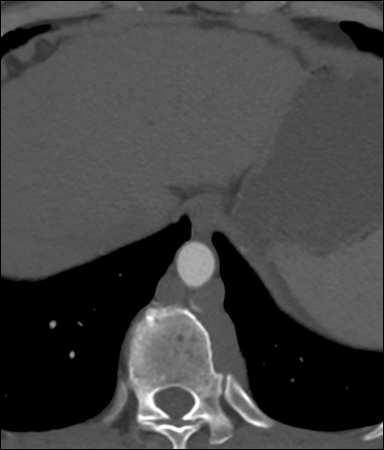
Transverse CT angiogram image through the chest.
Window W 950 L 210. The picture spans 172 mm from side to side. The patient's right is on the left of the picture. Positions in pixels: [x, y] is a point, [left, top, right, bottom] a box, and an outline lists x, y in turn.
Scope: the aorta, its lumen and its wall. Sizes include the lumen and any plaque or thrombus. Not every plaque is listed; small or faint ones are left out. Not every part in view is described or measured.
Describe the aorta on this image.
Descending aorta [179, 243, 212, 284]: unremarkable, 19 x 15 mm.